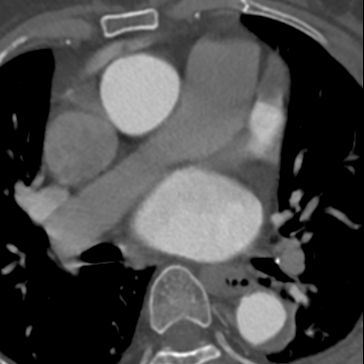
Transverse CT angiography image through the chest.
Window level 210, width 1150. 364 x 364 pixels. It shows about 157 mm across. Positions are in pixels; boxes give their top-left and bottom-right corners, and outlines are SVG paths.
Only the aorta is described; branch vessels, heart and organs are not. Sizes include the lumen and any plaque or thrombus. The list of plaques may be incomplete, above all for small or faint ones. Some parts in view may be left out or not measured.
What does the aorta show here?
Proximal ascending aorta: outline M132 55H148L161 60L168 64L178 77V97L168 115L150 130L140 133L121 130L109 118L101 97L102 77L107 68L114 61Z
- finding: not aneurysmal, dissected or narrowed
- size: about 34 mm across
- patent lumen: about 490 HU
Descending aorta: outline M247 293H266L274 296L287 311V332L277 342L260 344L246 339L241 334L236 312L241 298Z
- finding: not aneurysmal, dissected or narrowed
- size: diameter about 23 mm
- patent lumen: about 470 HU
- non-calcified wall material: (x=280, y=334), along the left posterior wall